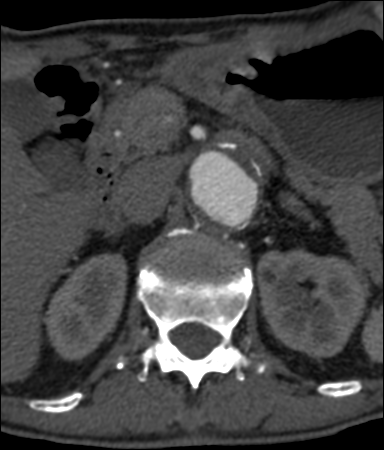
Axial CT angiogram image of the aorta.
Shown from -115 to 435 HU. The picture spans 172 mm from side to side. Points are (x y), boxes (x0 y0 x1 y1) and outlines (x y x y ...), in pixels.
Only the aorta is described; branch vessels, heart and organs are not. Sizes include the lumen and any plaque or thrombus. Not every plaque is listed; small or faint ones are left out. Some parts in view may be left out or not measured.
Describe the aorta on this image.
Aorta (186 144 261 230): aneurysm, 40 x 34 mm. Lumen: outline (208 152 221 153 255 183 254 207 248 218 235 225 213 219 195 203 192 195 192 165 203 153), about 250 HU. Non-calcified plaque or thrombus: outline (186 177 191 179 194 203 214 221 221 221 225 228 205 228 189 213 186 206), on the right posterior side; outline (214 146 223 149 242 149 252 160 251 167 258 177 258 182 223 153 213 150), on the left anterior side.